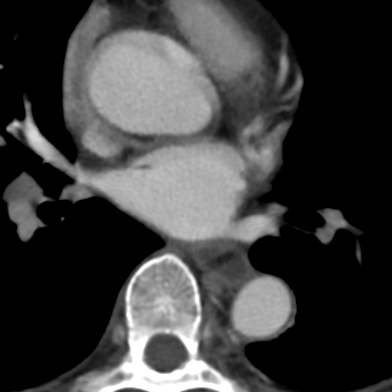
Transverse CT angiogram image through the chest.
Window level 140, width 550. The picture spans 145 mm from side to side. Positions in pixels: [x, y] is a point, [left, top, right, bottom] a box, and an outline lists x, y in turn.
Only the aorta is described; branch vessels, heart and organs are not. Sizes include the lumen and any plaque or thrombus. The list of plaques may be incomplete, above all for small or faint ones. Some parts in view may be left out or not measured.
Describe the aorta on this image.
Proximal ascending aorta [88, 32, 212, 132]: borderline calibre; not dissected or narrowed, about 37 mm wide, cut at a slant.
Descending thoracic aorta [233, 278, 295, 337]: no aneurysm, dissection or stenosis, measuring 24 by 22 mm. Non-calcified wall material: outline [290, 292, 295, 296, 295, 318, 286, 331, 272, 337, 271, 334, 287, 320, 291, 311], along the left posterior wall, near 50 HU.